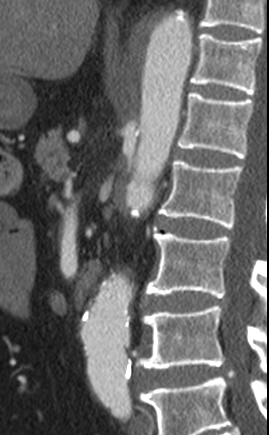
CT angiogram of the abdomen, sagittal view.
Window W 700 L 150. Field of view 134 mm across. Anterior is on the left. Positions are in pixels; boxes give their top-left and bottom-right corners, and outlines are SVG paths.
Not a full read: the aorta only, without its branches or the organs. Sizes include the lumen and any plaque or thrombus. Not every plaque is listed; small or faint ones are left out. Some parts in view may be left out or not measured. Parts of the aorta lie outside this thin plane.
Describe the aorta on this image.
Aorta from the descending thoracic part to the abdominal part x1=115 y1=2 x2=192 y2=219: dissection, greatest width here about 30 mm. True lumen: outline M169 16H175L177 20L185 18L188 22L191 56L181 87L175 132L168 140V155L150 183L152 197L148 205L136 210L126 198L127 187L137 170L135 157L142 151L141 144L145 141L139 127L147 47L155 27Z. False lumen: (x=138, y=58); (x=156, y=185); (x=175, y=139). Wall calcification: (x=135, y=212).
Abdominal aorta outline M120 272L131 274L136 283L130 287L132 289L130 293L133 295L130 311L128 305L126 311L123 309V306L129 302L121 299L120 296L114 297L100 293L98 297L100 283L106 279V276Z: dissected, though this cut is not the best view of it, cut off-center by this plane. True lumen: outline M118 275L122 276L131 288L129 301L122 299L118 294L114 297L100 292V287L106 285V280L111 282L113 277Z, about 300 HU. False lumen: (x=130, y=279), about 70 HU. Wall calcification: (x=104, y=283); (x=125, y=311).
Abdominal aorta x1=79 y1=291 x2=132 y2=407: single lumen, without aneurysm or stenosis, greatest width here about 24 mm. Wall calcification: (x=85, y=317); (x=125, y=312); (x=126, y=324); (x=128, y=373).